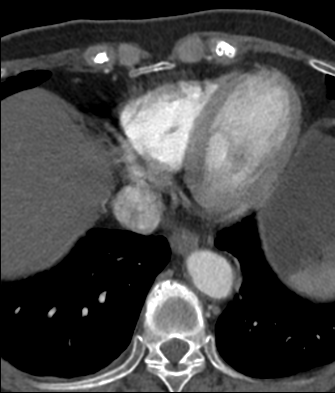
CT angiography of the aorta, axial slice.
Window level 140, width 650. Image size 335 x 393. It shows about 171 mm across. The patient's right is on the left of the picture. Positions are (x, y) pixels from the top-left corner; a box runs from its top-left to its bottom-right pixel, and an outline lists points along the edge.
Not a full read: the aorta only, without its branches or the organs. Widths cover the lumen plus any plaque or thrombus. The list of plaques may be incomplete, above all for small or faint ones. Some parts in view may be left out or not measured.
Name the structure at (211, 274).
Contrast-filled lumen of the aorta.
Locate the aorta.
Outline (195, 252) (225, 252) (232, 255) (240, 267) (240, 281) (235, 290) (224, 296) (211, 296) (203, 292) (194, 283) (187, 267) (187, 260).
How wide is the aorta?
Short axis about 23 mm (oblique cut).
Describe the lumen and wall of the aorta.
Contrast-filled lumen: outline (195, 252) (213, 253) (223, 258) (230, 266) (231, 284) (226, 295) (211, 296) (194, 283) (187, 267) (187, 260). Non-calcified wall material: outline (218, 252) (232, 255) (240, 267) (240, 281) (232, 292) (229, 291) (232, 284) (231, 266) (217, 254), on the left side.
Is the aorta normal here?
Single lumen, without aneurysm or stenosis.